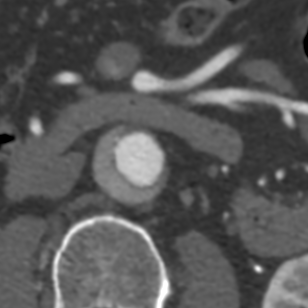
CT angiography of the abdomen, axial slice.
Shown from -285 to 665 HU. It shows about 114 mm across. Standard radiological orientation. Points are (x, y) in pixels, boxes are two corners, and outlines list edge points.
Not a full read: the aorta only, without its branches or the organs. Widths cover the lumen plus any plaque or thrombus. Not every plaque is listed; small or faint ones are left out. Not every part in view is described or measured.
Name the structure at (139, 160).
True lumen of the abdominal aorta.
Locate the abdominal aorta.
Outline (116, 127) (142, 131) (162, 151) (160, 183) (149, 197) (140, 201) (122, 201) (112, 197) (99, 184) (92, 166) (92, 151) (96, 142).
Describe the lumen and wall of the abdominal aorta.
True lumen: outline (134, 131) (149, 135) (162, 151) (162, 170) (152, 185) (128, 183) (118, 172) (110, 147) (102, 145) (108, 136) (112, 138) (109, 142) (111, 147) (116, 142) (127, 140), along the left anterior wall, near 440 HU. False lumen: (110, 183), along the right posterior wall, about 210 HU.
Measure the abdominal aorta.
29 x 26 mm.
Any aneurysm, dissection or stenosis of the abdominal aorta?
Dissection, with two lumens.